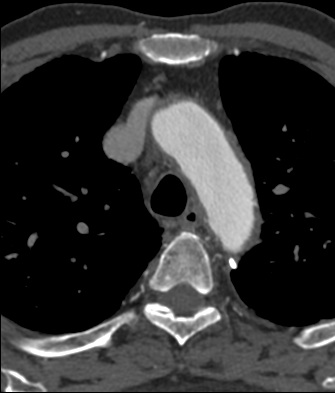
CT angiography of the upper chest, axial slice.
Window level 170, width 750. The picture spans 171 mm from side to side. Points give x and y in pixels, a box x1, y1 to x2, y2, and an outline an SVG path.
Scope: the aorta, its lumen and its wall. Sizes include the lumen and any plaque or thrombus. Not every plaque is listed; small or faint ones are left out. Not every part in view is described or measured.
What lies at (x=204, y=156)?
Lumen of the aortic arch.
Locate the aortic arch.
Outline M179 103L196 105L218 126L251 188V226L247 237L237 248L227 247L219 233L212 228L207 208L193 181L182 169L177 159L161 146L153 132L155 118L162 111Z.
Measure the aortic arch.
Seen along its length, about 27 mm in width.
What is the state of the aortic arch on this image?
No aneurysm, dissection or stenosis.
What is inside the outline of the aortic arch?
Lumen: about 340 HU.